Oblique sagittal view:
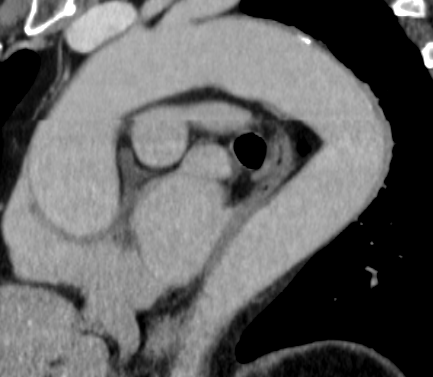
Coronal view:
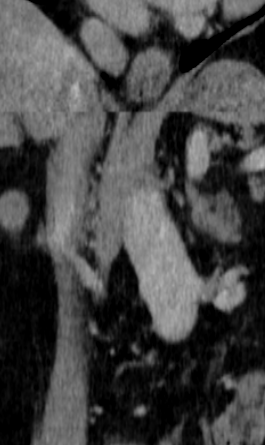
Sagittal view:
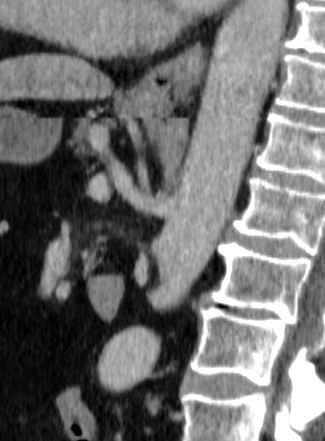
CT of the aorta, lengthwise reformats of the chest and abdomen.
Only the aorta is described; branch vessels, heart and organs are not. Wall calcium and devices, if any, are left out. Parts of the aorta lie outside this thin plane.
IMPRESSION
Venous phase. Attenuation in the aorta is near 120 HU. No aneurysm or dissection.